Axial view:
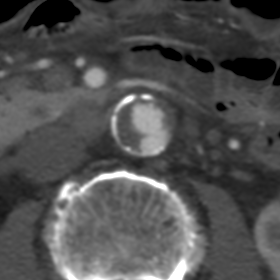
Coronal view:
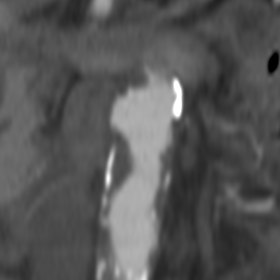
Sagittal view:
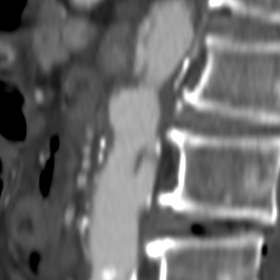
Enlarged CT angiography views of one spot on the aorta in three planes.
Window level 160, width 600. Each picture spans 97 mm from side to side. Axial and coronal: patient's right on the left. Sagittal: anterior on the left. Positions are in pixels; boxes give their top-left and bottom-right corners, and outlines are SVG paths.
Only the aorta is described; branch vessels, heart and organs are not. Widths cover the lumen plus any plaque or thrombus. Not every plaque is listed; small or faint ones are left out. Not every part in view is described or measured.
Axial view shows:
Abdominal aorta: x1=110 y1=90 x2=173 y2=157
- finding: non-enhancing wall thickening beside a narrowed lumen
- size: diameter about 23 mm
- contrast-filled lumen: (x=147, y=120), on the left side, 30% of the cross-section, about 260 HU
- wall thickening: (x=127, y=130), on the right side; (x=167, y=121), along the left wall
- calcified plaque: (x=128, y=99), on the right anterior side
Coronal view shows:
Abdominal aorta: x1=94 y1=71 x2=182 y2=279
- finding: non-enhancing thickening of the wall that narrows the lumen
- size: up to about 23 mm wide on this picture
- contrast-filled lumen: (x=144, y=118)
- wall thickening: (x=123, y=165); (x=166, y=158)
- calcified plaque: (x=178, y=107)
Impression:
Non-enhancing wall thickening of the abdominal aorta. Aortic wall calcification.